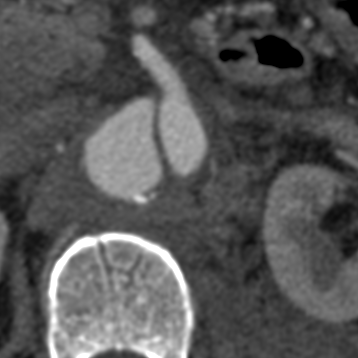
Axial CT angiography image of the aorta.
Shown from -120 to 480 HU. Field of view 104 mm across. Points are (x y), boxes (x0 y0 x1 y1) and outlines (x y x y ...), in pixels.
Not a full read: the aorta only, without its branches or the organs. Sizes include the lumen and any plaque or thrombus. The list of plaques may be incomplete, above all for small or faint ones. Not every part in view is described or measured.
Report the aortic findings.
Aorta: outline (136 100 174 100 197 118 204 132 204 153 188 183 171 198 153 204 129 202 102 191 92 181 85 164 88 139 116 111)
- finding: dissection
- size: measuring 36 by 30 mm
- true lumen: outline (164 100 174 100 188 109 204 132 202 158 184 175 168 160 161 139 159 107), along the left anterior wall
- false lumen: outline (136 100 151 100 153 105 151 140 160 177 153 186 132 191 124 199 102 191 92 181 85 164 85 144 109 118), on the right side, about 250 HU
- non-calcified wall material: outline (154 115 158 116 167 160 181 176 189 178 176 195 154 203 151 198 161 177 152 140), on the left posterior side